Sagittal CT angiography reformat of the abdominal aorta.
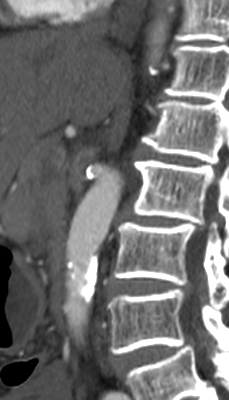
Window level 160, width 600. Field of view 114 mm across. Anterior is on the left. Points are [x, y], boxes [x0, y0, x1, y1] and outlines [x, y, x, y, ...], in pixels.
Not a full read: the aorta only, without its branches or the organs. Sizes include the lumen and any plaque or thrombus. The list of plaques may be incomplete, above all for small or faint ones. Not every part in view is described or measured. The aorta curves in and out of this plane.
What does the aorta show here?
Abdominal aorta outline [103, 168, 114, 170, 119, 177, 117, 204, 106, 234, 97, 250, 98, 261, 93, 291, 86, 305, 85, 318, 79, 327, 73, 327, 70, 324, 67, 306, 67, 240, 75, 213, 87, 193, 96, 184, 94, 175, 100, 173]: not aneurysmal, dissected or narrowed, only partly in this plane. Calcified plaque: [92, 278].